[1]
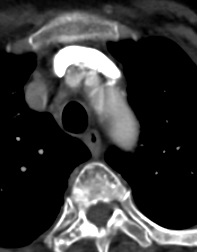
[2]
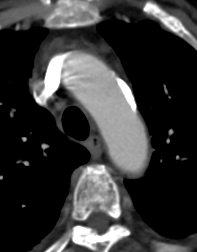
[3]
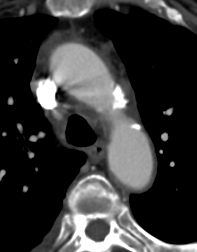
Axial CT angiogram series of the aorta from top to bottom.
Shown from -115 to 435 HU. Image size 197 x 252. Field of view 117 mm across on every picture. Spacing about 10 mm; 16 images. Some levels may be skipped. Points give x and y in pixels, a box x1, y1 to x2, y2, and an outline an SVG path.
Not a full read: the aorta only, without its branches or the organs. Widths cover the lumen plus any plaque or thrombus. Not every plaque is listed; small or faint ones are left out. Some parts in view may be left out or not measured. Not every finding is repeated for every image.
Image 2. Aortic arch outline M74 54L89 55L102 62L129 88L135 102V108L145 120L152 145L148 170L143 176L126 179L116 171L104 149V138L94 117L74 92L60 79V70L66 57Z: not aneurysmal, dissected or narrowed, seen along its length, about 27 mm in width. Non-calcified wall material: (x=107, y=150); (x=128, y=175).
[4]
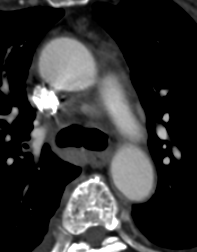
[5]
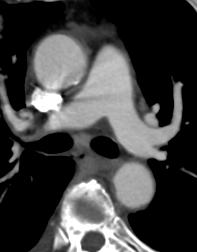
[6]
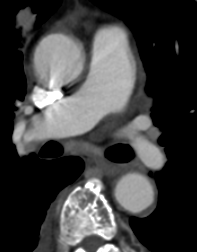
Image 6. Ascending aorta x1=35 y1=34 x2=82 y2=85: not aneurysmal, dissected or narrowed, about 29 mm across. Descending aorta x1=114 y1=174 x2=157 y2=215: no aneurysm, dissection or stenosis, about 26 mm across. Contrast-filled lumen: (x=134, y=192). Non-calcified wall material: (x=148, y=210), along the left posterior wall.
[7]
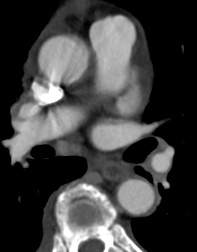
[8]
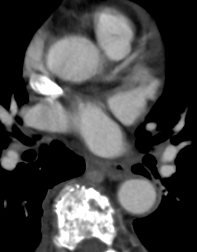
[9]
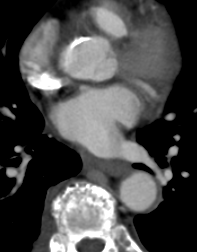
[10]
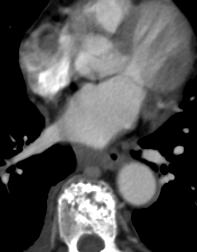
Image 7. Proximal ascending aorta x1=40 y1=37 x2=86 y2=84: no aneurysm, dissection or stenosis, about 28 mm across. Descending aorta x1=114 y1=180 x2=158 y2=215: not aneurysmal, dissected or narrowed, measuring 26 by 21 mm. Contrast-filled lumen: (x=136, y=196). Non-calcified wall material: (x=116, y=198), on the right posterior side; (x=153, y=207), on the left side.
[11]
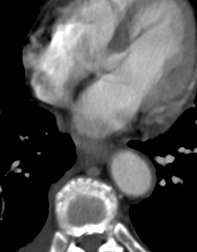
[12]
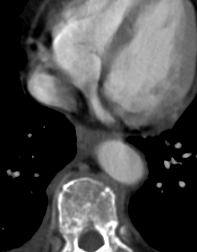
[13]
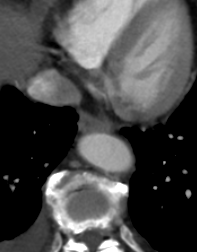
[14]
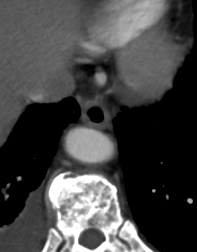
Image 12. Descending aorta x1=94 y1=141 x2=148 y2=185: single lumen, without aneurysm or stenosis, short axis about 23 mm (oblique cut). Contrast-filled lumen: (x=117, y=160). Non-calcified wall material: (x=96, y=150), on the right side; (x=143, y=162), along the left wall.
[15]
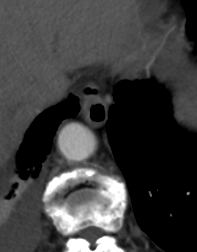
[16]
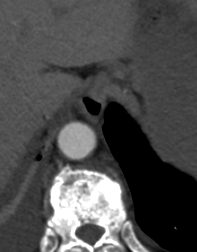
Image 16. Aorta x1=59 y1=123 x2=95 y2=158: no aneurysm, dissection or stenosis, measuring 23 by 21 mm. Non-calcified wall material: (x=92, y=152), on the left posterior side.
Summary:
No aneurysm, dissection or stenosis on these images. Atherosclerosis, with calcified and non-calcified wall material.